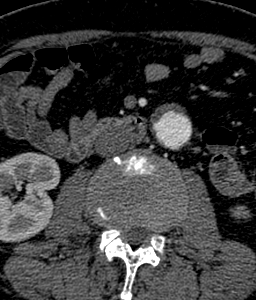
CT angiography of the abdomen, axial slice.
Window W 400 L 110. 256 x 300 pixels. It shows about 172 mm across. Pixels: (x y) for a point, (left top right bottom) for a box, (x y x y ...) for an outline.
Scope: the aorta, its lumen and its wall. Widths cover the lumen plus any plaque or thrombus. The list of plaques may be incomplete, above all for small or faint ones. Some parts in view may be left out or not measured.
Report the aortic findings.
Abdominal aorta (152 104 191 148): single lumen, without aneurysm or stenosis, about 25 mm wide, cut at a slant. Patent lumen: (173 129). Non-calcified wall material: (160 111), on the anterior side, near 40 HU.